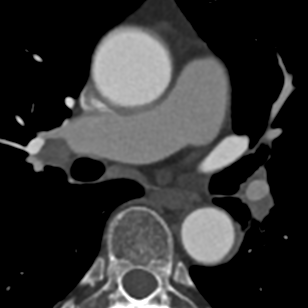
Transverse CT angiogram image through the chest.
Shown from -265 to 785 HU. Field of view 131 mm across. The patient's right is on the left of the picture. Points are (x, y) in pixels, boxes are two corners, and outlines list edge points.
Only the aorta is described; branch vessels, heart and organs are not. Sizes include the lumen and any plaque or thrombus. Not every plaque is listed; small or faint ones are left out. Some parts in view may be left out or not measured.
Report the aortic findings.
Ascending aorta (95, 30)-(169, 105): no aneurysm, dissection or stenosis, 32 x 32 mm. Patent lumen: near 490 HU.
Descending thoracic aorta (183, 209)-(233, 262): single lumen, without aneurysm or stenosis, about 22 mm across.